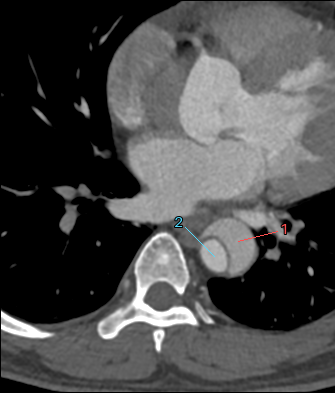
Transverse CT angiography image through the chest.
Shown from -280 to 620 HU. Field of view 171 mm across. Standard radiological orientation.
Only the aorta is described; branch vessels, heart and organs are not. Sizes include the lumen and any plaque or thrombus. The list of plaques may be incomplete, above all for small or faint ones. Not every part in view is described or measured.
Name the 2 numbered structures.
1. False lumen of the descending thoracic aorta.
2. True lumen of the descending thoracic aorta.
Dissection of the descending thoracic aorta.